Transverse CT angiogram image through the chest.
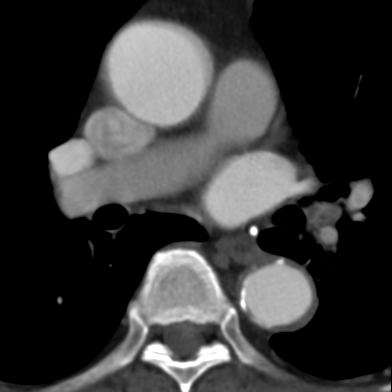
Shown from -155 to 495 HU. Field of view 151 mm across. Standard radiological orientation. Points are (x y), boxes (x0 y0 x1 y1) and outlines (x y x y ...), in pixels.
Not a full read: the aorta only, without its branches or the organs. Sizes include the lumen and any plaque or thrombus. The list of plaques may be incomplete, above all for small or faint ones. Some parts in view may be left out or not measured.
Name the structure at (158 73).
Patent lumen of the ascending aorta.
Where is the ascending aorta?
(108 23 206 123).
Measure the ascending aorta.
Diameter about 39 mm.
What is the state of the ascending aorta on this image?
Borderline calibre; not dissected or narrowed.
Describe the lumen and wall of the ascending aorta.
Patent lumen: about 320 HU.
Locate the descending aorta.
(240 257 314 331).
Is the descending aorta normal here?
Not aneurysmal, dissected or narrowed.
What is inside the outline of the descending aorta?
Patent lumen: outline (276 262 298 271 306 281 311 297 309 305 291 321 264 326 256 315 248 312 247 284 251 274 274 266). Non-calcified wall material: (266 263), on the anterior side; outline (307 308 310 310 306 318 293 328 269 330 272 325 291 322), on the left posterior side; outline (285 258 306 270 313 282 313 293 298 270 284 265), on the left anterior side. Wall calcification: (243 303), along the right wall.
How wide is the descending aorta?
29 x 29 mm.